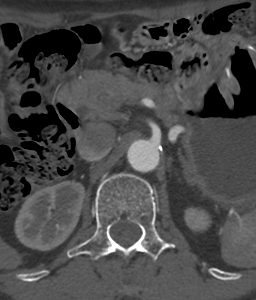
Axial CT angiography image of the aorta.
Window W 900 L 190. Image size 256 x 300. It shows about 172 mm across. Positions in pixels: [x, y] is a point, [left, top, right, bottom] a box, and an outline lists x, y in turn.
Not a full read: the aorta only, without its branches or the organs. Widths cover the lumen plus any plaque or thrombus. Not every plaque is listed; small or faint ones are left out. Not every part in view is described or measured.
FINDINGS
Aorta [128, 139, 160, 170]: not aneurysmal, dissected or narrowed, measuring 24 by 20 mm. Patent lumen: about 350 HU. Calcified plaque: [159, 146], along the left anterior wall.
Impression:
No aneurysm, dissection or stenosis here. Calcified plaque.